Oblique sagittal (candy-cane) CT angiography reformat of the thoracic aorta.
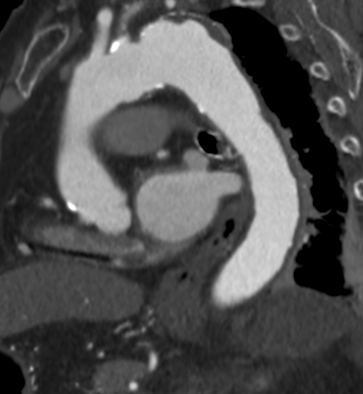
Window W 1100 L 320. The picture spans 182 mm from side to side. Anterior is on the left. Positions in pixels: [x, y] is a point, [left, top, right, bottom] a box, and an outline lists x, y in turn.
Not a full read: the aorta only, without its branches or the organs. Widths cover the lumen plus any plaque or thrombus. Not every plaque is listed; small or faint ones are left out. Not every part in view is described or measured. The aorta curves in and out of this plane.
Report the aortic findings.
Aorta from the ascending part to the descending thoracic part [57, 18, 307, 307]: no dissection or stenosis seen; the true width is hard to judge on this cut, greatest width here about 34 mm. Non-calcified wall material: [217, 32]; [264, 113]; [296, 170]. Wall calcification: [114, 46].